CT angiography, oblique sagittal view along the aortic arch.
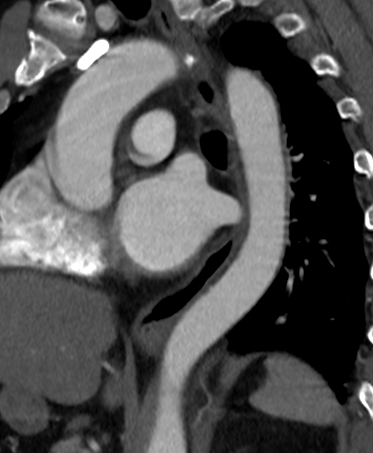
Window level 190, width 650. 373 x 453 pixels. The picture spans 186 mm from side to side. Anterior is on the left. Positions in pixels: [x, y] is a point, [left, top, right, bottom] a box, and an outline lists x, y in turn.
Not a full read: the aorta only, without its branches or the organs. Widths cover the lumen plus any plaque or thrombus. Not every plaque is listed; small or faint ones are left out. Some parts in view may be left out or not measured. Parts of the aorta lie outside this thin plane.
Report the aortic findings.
[{"segment": "aorta from the ascending part to the arch", "location": "outline [132, 41, 151, 41, 167, 51, 175, 51, 177, 54, 187, 53, 193, 56, 195, 62, 188, 70, 176, 69, 173, 75, 161, 80, 121, 116, 113, 134, 110, 155, 54, 155, 57, 122, 72, 86, 94, 61, 110, 56, 118, 50, 119, 46]", "finding": "not aneurysmal, dissected or narrowed", "size": "greatest width here about 29 mm", "calcified plaque": "[190, 59]"},
{"segment": "aorta from the descending thoracic part to the diaphragm", "location": "outline [236, 66, 259, 71, 261, 80, 275, 89, 274, 100, 281, 108, 289, 151, 285, 157, 293, 168, 286, 255, 279, 258, 257, 298, 186, 369, 176, 392, 184, 452, 147, 452, 157, 425, 170, 339, 190, 308, 238, 259, 250, 233, 247, 166, 228, 94, 228, 79]", "finding": "single lumen, without aneurysm or stenosis", "size": "greatest width here about 23 mm", "non-calcified wall material": "outline [243, 68, 258, 71, 261, 79, 257, 80, 246, 70, 242, 71]; outline [262, 81, 274, 89, 274, 99, 265, 90, 261, 84]; outline [274, 101, 277, 101, 281, 108, 279, 112, 282, 114, 281, 122, 285, 129, 283, 134, 287, 146, 285, 149, 289, 152, 285, 157, 293, 168, 290, 174, 292, 180, 289, 189, 291, 212, 287, 220, 284, 219, 284, 165]"}]